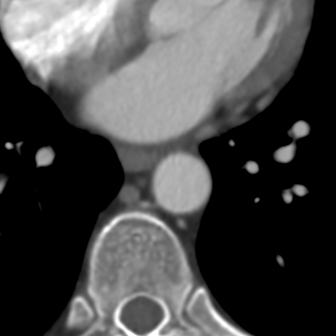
CT angiography of the chest, axial slice.
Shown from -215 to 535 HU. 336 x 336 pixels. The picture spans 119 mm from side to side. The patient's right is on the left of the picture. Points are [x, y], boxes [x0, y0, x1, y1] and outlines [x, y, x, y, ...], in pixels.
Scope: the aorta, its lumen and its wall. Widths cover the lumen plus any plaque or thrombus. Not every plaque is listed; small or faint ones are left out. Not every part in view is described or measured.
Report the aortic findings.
Descending aorta outline [175, 154, 197, 160, 208, 181, 204, 198, 194, 208, 183, 212, 166, 208, 156, 198, 154, 190, 158, 167]: unremarkable, about 20 mm across. Patent lumen: about 300 HU.